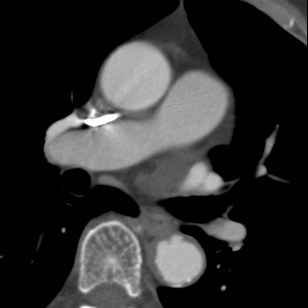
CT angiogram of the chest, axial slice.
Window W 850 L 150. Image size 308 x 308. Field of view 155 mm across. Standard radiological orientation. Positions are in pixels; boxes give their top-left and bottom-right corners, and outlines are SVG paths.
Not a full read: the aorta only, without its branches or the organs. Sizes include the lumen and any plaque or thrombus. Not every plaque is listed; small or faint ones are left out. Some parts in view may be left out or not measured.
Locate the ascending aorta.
x1=101 y1=42 x2=170 y2=112.
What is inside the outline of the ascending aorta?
Patent lumen: near 320 HU.
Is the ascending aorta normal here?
Borderline calibre; not dissected or narrowed.
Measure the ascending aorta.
37 x 33 mm.
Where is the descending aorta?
x1=148 y1=233 x2=203 y2=286.
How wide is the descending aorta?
Diameter about 27 mm.
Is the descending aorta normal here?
No aneurysm, dissection or stenosis.
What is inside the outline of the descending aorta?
Patent lumen: outline M173 234H180L185 241L194 244L202 254V269L193 278L188 276L184 280L171 279L168 274H161L157 268L155 263L157 243L161 240H168Z. Non-calcified wall material: outline M164 233L171 235L168 239H161L156 243L154 263L159 272L156 275L148 263V249L152 241Z, on the right side, near 50 HU.